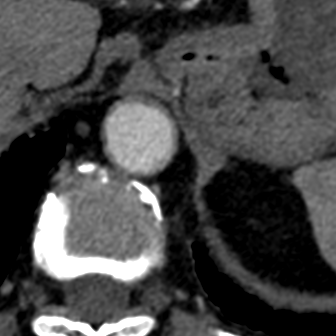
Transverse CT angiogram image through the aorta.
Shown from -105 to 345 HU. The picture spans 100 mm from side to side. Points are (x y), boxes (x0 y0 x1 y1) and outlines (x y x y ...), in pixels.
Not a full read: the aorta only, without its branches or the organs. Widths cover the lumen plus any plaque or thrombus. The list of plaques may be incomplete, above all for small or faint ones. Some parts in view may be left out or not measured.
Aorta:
Aorta outline (139 94 153 97 167 111 176 129 176 140 162 165 144 174 125 176 114 172 100 158 94 128 119 103): not aneurysmal, dissected or narrowed, diameter about 24 mm. Contrast-filled lumen: (153 135), near 200 HU. Non-calcified wall material: outline (104 116 108 118 108 146 115 160 129 170 126 175 115 172 98 153 94 128), on the right side; outline (139 94 148 94 161 107 130 107 126 101), on the anterior side.
Summary:
No aneurysm, dissection or stenosis here. Atherosclerosis, with non-calcified plaque or thrombus.